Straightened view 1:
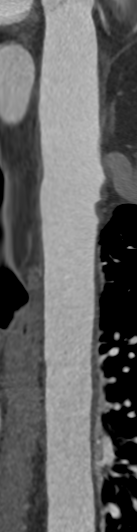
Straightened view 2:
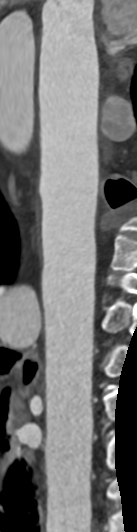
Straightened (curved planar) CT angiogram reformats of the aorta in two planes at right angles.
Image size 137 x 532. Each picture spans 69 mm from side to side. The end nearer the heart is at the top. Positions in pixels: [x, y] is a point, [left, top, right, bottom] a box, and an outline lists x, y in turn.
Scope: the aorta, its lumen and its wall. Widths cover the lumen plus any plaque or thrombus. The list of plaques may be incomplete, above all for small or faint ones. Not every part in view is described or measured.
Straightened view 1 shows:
[{"segment": "aorta from the ascending part to the descending thoracic part", "location": "outline [41, 0, 94, 1, 91, 15, 97, 46, 99, 152, 105, 175, 99, 191, 104, 197, 95, 207, 98, 223, 94, 246, 95, 306, 90, 356, 89, 441, 94, 531, 47, 531, 44, 259, 39, 203, 43, 170, 38, 120, 46, 18]", "finding": "single lumen, without aneurysm or stenosis", "size": "up to about 31 mm wide on this picture"}]
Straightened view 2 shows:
[{"segment": "aorta from the ascending part to the descending thoracic part", "location": "outline [46, 0, 94, 0, 92, 19, 99, 74, 99, 185, 94, 217, 96, 260, 92, 328, 95, 351, 91, 362, 94, 437, 89, 482, 90, 531, 45, 530, 48, 488, 44, 451, 46, 357, 41, 285, 42, 202, 38, 191, 41, 171, 38, 88, 41, 17]", "finding": "not aneurysmal, dissected or narrowed", "size": "greatest width here about 31 mm"}]
Summary:
No aneurysm, dissection or stenosis here.